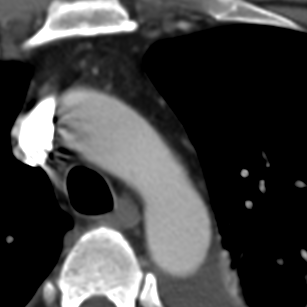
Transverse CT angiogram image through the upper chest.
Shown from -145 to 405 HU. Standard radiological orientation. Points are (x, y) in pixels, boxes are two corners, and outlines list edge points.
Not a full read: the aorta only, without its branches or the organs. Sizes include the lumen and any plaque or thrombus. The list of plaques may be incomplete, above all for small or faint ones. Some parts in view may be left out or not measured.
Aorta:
Aortic arch outline (72, 89) (97, 91) (129, 107) (181, 166) (208, 220) (208, 244) (191, 270) (170, 272) (159, 265) (149, 246) (147, 202) (142, 195) (62, 141) (55, 106): no aneurysm, dissection or stenosis.
Conclusion:
No aneurysm, dissection or stenosis here.